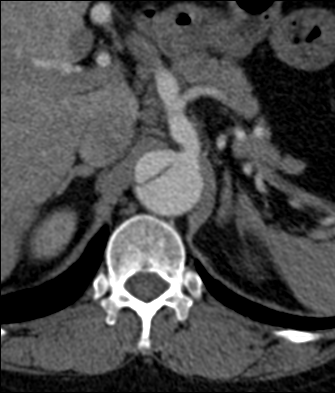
CT angiogram of the aorta, axial slice.
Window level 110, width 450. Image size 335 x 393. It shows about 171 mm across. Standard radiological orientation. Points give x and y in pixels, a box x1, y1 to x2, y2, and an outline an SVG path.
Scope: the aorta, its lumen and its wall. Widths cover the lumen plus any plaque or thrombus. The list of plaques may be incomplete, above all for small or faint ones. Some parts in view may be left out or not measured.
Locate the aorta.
x1=135 y1=149 x2=203 y2=215.
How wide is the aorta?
About 35 mm across.
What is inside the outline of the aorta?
True lumen: (x=150, y=164), on the right anterior side. False lumen: outline M185 151L193 153L198 159L197 165L200 167L198 172L203 178L199 198L189 210L182 211L180 214L156 213L144 205L136 192L149 181L159 177L161 170L166 171L170 167L168 164Z, near 170 HU.
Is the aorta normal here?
Dissection, with two lumens.